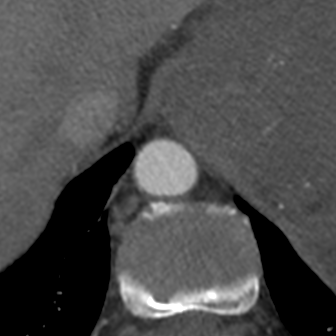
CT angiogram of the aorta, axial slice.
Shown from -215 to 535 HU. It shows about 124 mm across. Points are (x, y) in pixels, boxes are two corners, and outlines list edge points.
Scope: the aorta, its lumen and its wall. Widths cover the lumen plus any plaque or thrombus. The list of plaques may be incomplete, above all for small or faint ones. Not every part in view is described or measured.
FINDINGS
Aorta outline (151, 143) (174, 143) (189, 154) (194, 166) (194, 180) (184, 191) (157, 194) (148, 191) (139, 182) (137, 161): no aneurysm, dissection or stenosis, about 21 mm across. Patent lumen: near 290 HU.
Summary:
No aneurysm, dissection or stenosis here.